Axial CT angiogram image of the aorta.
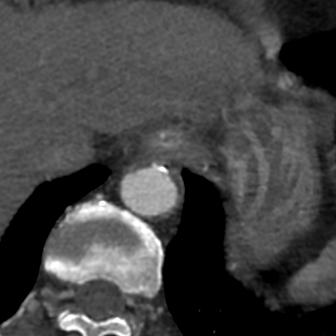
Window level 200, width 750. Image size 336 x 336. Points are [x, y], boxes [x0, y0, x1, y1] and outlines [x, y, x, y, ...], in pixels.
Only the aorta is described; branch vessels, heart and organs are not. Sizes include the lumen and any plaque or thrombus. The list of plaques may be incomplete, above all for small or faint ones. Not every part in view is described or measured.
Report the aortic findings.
Aorta outline [152, 162, 163, 165, 168, 172, 168, 178, 175, 188, 175, 197, 173, 204, 166, 210, 143, 214, 125, 202, 123, 181, 127, 175, 135, 175]: single lumen, without aneurysm or stenosis. Wall calcification: [162, 169], on the left anterior side.